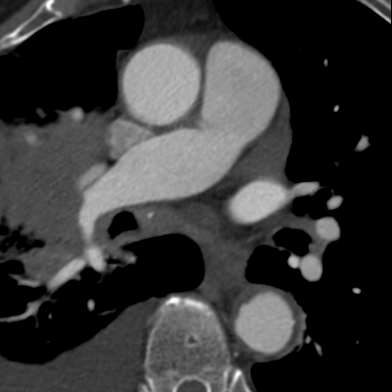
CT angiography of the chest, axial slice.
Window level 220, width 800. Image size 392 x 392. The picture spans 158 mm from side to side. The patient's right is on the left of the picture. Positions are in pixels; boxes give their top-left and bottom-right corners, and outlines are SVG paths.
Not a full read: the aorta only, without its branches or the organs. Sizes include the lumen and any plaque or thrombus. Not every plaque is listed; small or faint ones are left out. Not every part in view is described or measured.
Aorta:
Ascending aorta outline M153 45L179 48L198 68V90L193 102L182 115L166 124H150L140 119L129 108L124 93V72L129 62L140 51Z: single lumen, without aneurysm or stenosis, about 31 mm across.
Descending thoracic aorta outline M251 288L283 291L296 304L300 318L298 335L281 355H251L239 343L232 323V307L234 301L246 289Z: no aneurysm, dissection or stenosis, about 28 mm across. Lumen: (x=265, y=323). Non-calcified wall material: (x=247, y=296), around most of the circumference.
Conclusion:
No aneurysm, dissection or stenosis here. Atherosclerosis, with non-calcified plaque or thrombus.